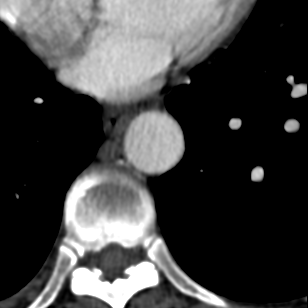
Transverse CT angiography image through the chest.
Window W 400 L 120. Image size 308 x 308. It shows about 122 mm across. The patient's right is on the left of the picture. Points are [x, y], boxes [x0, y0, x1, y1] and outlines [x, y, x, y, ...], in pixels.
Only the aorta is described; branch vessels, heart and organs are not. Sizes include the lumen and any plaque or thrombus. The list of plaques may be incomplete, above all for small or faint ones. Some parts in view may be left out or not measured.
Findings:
Descending thoracic aorta [124, 112, 182, 173]: single lumen, without aneurysm or stenosis, about 24 mm across.
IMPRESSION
No aneurysm, dissection or stenosis here.